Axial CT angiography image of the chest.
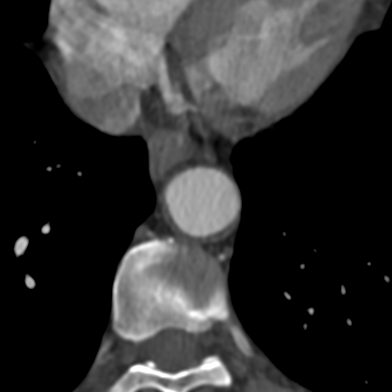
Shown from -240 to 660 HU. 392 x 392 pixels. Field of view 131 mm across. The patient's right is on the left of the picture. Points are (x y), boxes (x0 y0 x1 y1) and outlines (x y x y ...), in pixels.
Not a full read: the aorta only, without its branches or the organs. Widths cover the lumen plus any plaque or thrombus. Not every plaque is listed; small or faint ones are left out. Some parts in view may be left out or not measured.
Aorta:
Descending aorta (167 169 236 236): single lumen, without aneurysm or stenosis, about 23 mm across. Lumen: about 340 HU.
IMPRESSION
No aneurysm, dissection or stenosis here.